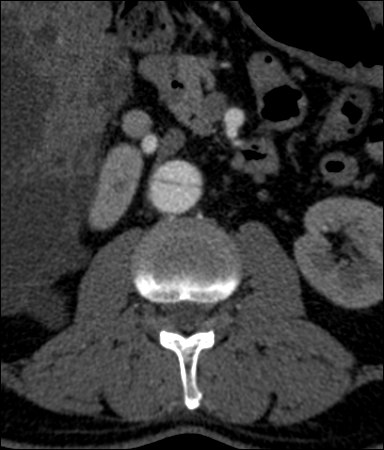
CT angiography of the abdomen, axial slice.
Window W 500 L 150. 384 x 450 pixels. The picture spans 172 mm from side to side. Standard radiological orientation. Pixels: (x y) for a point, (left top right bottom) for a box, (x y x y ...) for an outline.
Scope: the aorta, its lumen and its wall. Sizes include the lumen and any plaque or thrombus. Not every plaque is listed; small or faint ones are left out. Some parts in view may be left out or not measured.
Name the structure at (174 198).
False lumen of the abdominal aorta.
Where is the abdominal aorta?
(152 162 198 212).
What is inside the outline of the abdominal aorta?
True lumen: outline (168 162 185 162 197 173 198 182 183 185 178 180 156 176 158 169), on the anterior side. False lumen: outline (152 185 197 188 198 196 184 210 162 210 152 199), along the posterior wall, about 230 HU.
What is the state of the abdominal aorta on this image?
Dissection.
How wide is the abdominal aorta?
Diameter about 22 mm.